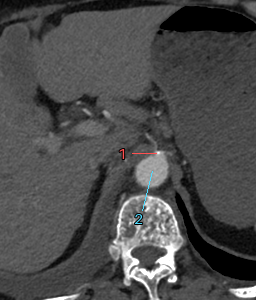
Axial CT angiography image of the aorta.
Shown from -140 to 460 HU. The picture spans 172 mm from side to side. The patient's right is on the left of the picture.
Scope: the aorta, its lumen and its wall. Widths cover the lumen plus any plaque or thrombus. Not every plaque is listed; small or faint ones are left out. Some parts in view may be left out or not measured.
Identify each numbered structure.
1. Wall calcification in the aorta.
2. Lumen of the aorta.
No aneurysm, dissection or stenosis here. Atherosclerosis, with calcified plaque.